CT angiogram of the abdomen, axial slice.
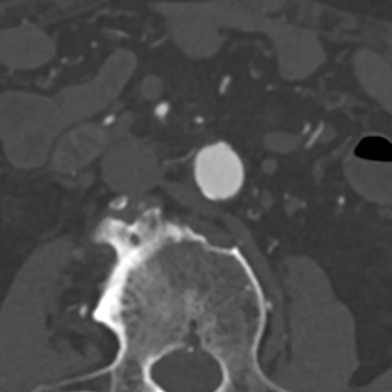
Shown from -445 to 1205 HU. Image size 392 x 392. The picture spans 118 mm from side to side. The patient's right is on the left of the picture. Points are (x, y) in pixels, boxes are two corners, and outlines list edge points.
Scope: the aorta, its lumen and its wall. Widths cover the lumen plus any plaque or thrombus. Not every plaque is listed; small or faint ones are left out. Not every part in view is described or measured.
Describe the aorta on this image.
Abdominal aorta (192, 141)-(242, 200): no aneurysm, dissection or stenosis, measuring 19 by 15 mm. Calcified plaque: (209, 194), along the posterior wall.